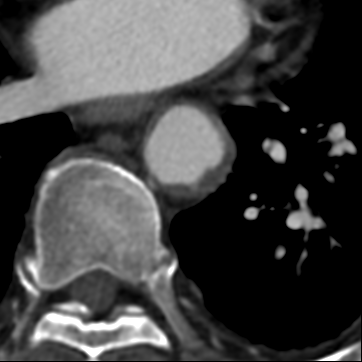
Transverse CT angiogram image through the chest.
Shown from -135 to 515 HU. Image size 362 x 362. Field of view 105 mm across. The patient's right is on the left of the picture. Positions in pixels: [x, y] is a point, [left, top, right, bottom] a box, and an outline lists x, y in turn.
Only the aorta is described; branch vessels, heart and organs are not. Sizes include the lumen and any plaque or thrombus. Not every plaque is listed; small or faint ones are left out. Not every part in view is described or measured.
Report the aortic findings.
Descending thoracic aorta [146, 107, 228, 196]: no aneurysm, dissection or stenosis, measuring 27 by 24 mm. Lumen: outline [181, 107, 195, 109, 207, 119, 221, 142, 221, 154, 219, 161, 207, 166, 193, 182, 163, 182, 146, 156, 149, 140, 162, 117], about 280 HU. Non-calcified plaque or thrombus: [209, 178], on the left posterior side.